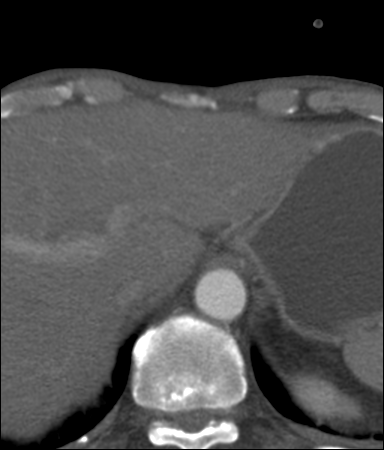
Axial CT angiogram image of the aorta.
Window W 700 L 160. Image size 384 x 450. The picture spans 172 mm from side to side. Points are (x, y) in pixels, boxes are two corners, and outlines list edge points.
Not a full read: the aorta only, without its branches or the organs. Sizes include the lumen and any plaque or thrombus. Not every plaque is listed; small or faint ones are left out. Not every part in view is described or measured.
Aorta:
Aorta (197, 270)-(251, 318): no aneurysm, dissection or stenosis, about 23 mm across.
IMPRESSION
No aneurysm, dissection or stenosis here.